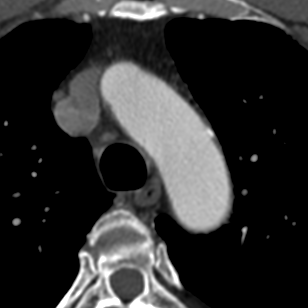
CT angiogram of the upper chest, axial slice.
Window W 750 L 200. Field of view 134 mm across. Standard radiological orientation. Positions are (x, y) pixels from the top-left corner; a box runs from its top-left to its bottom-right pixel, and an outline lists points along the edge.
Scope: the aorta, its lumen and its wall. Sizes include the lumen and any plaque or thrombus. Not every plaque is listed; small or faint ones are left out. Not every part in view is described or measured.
Aorta:
Aortic arch outline (114, 66) (133, 67) (139, 73) (163, 83) (194, 112) (202, 125) (212, 132) (212, 144) (222, 160) (228, 186) (225, 211) (215, 224) (191, 227) (178, 216) (159, 164) (130, 134) (116, 115) (113, 104) (102, 92) (104, 75): single lumen, without aneurysm or stenosis, cut lengthwise, about 27 mm wide. Calcified plaque: (209, 132).
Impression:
No aneurysm, dissection or stenosis here. Atherosclerosis, with calcified plaque.